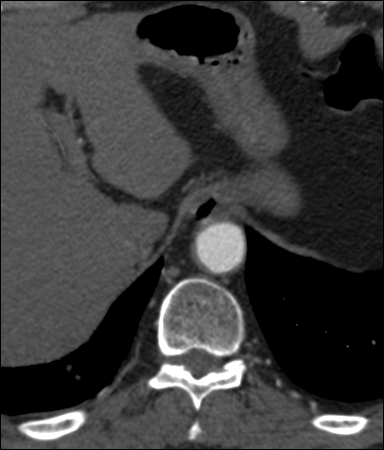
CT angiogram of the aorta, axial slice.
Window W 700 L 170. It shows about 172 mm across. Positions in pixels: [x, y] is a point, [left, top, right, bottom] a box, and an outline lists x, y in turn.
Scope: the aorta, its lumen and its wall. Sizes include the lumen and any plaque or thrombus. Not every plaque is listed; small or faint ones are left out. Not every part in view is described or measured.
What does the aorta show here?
Aorta: [192, 224, 243, 275]
- finding: not aneurysmal, dissected or narrowed
- size: diameter about 24 mm
- patent lumen: about 330 HU